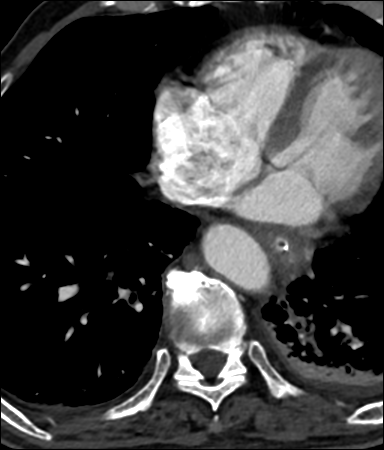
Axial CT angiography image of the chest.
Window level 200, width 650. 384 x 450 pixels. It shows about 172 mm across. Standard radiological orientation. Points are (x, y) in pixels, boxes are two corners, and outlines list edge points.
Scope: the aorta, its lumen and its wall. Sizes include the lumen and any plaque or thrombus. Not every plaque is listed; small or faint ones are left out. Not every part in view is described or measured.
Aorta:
Descending thoracic aorta (204, 225)-(267, 288): no aneurysm, dissection or stenosis, short axis about 22 mm (oblique cut).
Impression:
No aneurysm, dissection or stenosis here.